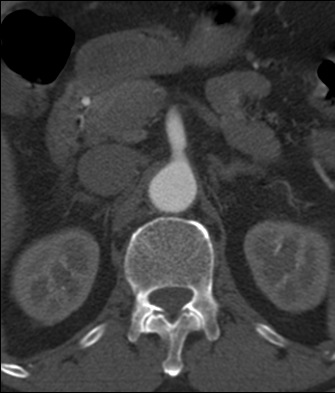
CT angiogram of the aorta, axial slice.
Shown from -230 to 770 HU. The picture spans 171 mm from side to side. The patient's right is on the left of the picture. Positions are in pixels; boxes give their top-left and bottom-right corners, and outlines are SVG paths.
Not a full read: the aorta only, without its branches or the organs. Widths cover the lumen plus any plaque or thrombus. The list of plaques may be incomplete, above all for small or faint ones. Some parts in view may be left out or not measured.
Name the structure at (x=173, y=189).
Contrast-filled lumen of the aorta.
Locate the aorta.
Outline M172 161H185L195 182L192 202L185 209L179 211L160 210L149 195V185L153 177Z.
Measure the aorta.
Measuring 27 by 23 mm.
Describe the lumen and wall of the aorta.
Contrast-filled lumen: about 430 HU.
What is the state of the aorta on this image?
Single lumen, without aneurysm or stenosis.